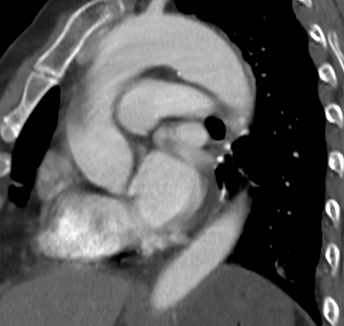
CT angiogram, oblique sagittal view along the aortic arch.
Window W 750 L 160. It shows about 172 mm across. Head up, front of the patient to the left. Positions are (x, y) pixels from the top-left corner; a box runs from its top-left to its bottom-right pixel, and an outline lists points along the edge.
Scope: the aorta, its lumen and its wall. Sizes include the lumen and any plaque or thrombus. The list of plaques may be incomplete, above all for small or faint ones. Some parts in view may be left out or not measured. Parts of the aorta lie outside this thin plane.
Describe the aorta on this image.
Aorta from the ascending part to the descending thoracic part outline (149, 7) (211, 27) (228, 40) (250, 67) (255, 105) (243, 120) (242, 112) (178, 76) (172, 66) (145, 66) (119, 90) (110, 111) (110, 123) (131, 155) (75, 156) (71, 142) (87, 129) (81, 120) (98, 45) (124, 18): single lumen, without aneurysm or stenosis, up to about 28 mm wide on this picture. Non-calcified wall material: outline (243, 65) (250, 67) (252, 81) (255, 85) (254, 104) (252, 105), about 90 HU.
Descending aorta outline (235, 209) (236, 214) (238, 210) (238, 233) (221, 261) (183, 298) (165, 309) (160, 311) (156, 309) (152, 303) (152, 295) (161, 272) (182, 253) (182, 250) (197, 239) (204, 227): not aneurysmal, dissected or narrowed, only partly in this plane.